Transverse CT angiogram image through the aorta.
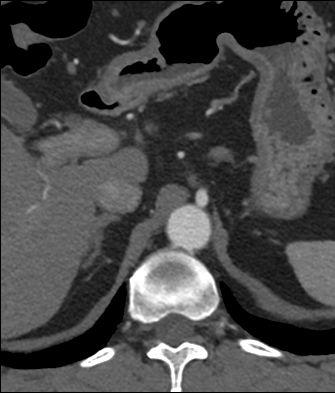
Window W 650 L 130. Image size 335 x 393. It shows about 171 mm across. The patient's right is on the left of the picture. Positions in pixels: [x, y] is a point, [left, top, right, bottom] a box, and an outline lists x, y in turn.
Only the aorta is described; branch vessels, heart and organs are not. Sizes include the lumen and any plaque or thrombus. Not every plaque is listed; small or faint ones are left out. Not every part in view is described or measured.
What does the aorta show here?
Aorta: [169, 206, 209, 248]
- finding: single lumen, without aneurysm or stenosis
- size: diameter about 22 mm
- lumen: about 260 HU